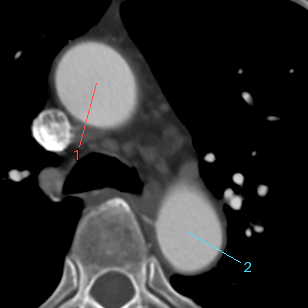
Transverse CT angiogram image through the chest.
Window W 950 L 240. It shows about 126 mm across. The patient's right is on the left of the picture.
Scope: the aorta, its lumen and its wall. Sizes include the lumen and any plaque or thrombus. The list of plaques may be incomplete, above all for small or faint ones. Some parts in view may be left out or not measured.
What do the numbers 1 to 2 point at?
1. Contrast-filled lumen of the ascending aorta.
2. Contrast-filled lumen of the descending aorta.
No aneurysm, dissection or stenosis here.